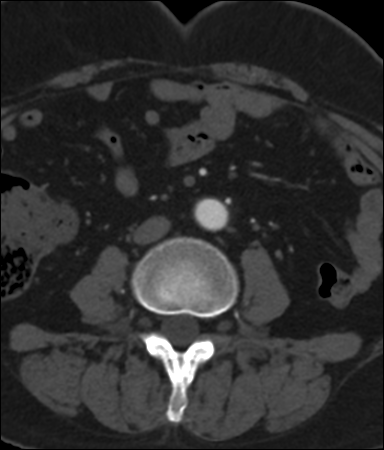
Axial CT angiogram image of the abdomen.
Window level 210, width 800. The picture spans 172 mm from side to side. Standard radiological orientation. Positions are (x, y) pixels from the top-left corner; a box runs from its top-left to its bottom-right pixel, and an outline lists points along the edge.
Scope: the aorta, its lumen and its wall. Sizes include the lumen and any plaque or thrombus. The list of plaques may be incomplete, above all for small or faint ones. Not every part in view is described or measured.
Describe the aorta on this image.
[{"segment": "abdominal aorta", "location": "(195, 200)-(227, 230)", "finding": "no aneurysm, dissection or stenosis", "size": "measuring 16 by 14 mm"}]